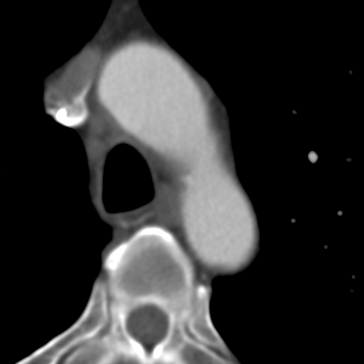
CT angiography of the upper chest, axial slice.
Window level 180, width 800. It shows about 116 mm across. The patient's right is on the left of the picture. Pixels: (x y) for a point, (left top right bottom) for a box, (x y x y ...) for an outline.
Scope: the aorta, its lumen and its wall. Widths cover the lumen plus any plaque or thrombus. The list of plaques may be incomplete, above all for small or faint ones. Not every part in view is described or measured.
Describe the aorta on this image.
Aortic arch outline (132 43 147 43 168 52 187 71 200 92 206 126 213 135 219 162 240 191 253 219 251 248 237 266 208 264 197 255 188 240 182 217 184 166 128 133 98 97 98 81 106 61): single lumen, without aneurysm or stenosis, cut lengthwise, about 27 mm wide. Patent lumen: about 350 HU.